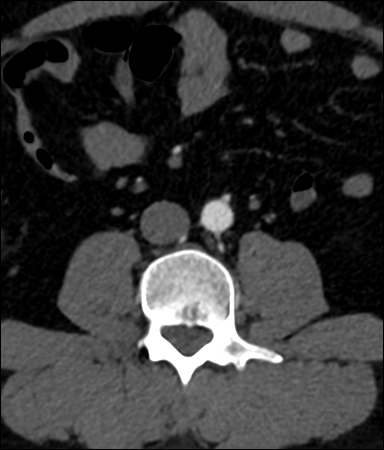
Axial CT angiography image of the abdomen.
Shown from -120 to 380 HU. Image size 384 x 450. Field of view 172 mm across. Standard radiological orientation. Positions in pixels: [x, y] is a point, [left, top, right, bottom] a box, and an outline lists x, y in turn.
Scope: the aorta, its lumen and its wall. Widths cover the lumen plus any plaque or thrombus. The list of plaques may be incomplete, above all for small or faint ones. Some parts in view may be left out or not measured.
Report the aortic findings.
Abdominal aorta outline [210, 203, 223, 203, 230, 210, 230, 222, 225, 227, 212, 230, 203, 223, 204, 210]: unremarkable, measuring 13 by 12 mm.